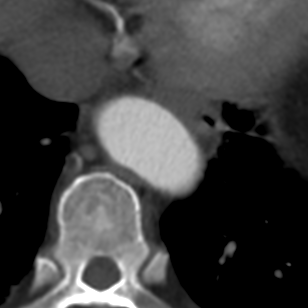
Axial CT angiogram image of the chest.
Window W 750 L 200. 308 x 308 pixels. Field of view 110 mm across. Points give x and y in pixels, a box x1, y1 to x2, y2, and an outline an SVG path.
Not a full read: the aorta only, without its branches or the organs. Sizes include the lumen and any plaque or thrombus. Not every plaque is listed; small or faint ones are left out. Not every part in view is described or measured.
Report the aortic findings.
Descending aorta: outline M121 98L154 102L182 125L197 147V171L187 187L178 190L157 187L131 168L121 166L104 147L99 134L100 114Z
- finding: not aneurysmal, dissected or narrowed
- size: short axis about 26 mm (oblique cut)